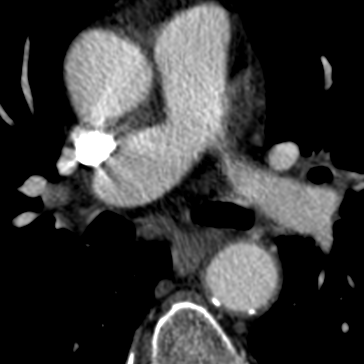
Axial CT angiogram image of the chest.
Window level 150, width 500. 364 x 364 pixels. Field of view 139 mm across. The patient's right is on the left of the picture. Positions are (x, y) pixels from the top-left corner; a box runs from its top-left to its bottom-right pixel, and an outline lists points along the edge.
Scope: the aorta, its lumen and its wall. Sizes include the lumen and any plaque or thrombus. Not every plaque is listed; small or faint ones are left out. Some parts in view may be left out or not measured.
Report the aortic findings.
Ascending aorta (67, 32)-(150, 120): single lumen, without aneurysm or stenosis, 34 x 31 mm. Patent lumen: about 270 HU.
Descending thoracic aorta (208, 244)-(275, 311): no aneurysm, dissection or stenosis, about 26 mm across. Patent lumen: about 240 HU. Calcified plaque: (216, 302), on the right posterior side; (251, 311), along the posterior wall.